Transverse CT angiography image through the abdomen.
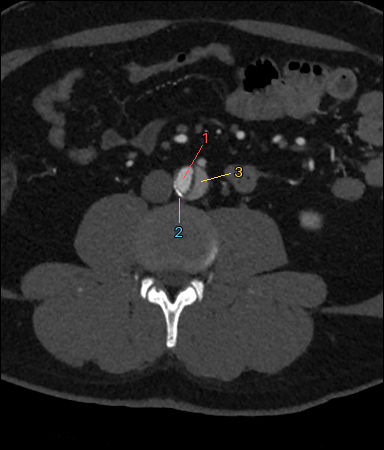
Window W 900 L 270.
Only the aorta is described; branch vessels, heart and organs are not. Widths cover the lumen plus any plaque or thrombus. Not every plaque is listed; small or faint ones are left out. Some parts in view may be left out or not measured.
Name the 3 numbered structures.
1. True lumen of the abdominal aorta.
2. Wall calcification in the abdominal aorta.
3. False lumen of the abdominal aorta.
Dissection of the abdominal aorta. Calcified plaque.